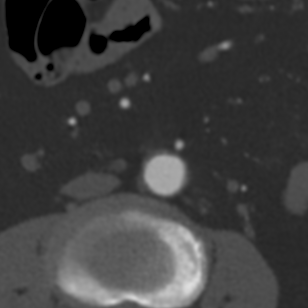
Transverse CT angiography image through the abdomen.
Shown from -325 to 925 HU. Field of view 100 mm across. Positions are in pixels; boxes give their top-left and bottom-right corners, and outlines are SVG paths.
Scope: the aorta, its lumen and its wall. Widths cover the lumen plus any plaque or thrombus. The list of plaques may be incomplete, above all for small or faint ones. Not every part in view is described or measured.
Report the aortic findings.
Abdominal aorta: x1=144 y1=152 x2=186 y2=195
- finding: not aneurysmal, dissected or narrowed
- size: measuring 14 by 14 mm
- patent lumen: about 490 HU